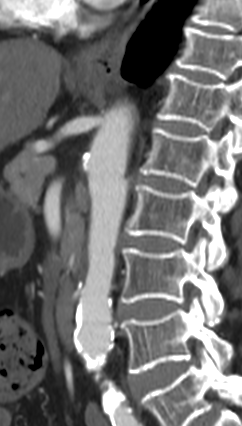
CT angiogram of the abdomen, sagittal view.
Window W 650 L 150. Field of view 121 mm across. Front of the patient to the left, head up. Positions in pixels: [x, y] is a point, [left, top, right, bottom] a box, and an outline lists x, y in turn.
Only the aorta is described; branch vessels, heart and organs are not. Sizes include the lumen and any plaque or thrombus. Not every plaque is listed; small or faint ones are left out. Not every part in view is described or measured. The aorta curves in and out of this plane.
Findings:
Abdominal aorta outline [113, 107, 127, 107, 133, 121, 129, 137, 134, 156, 124, 171, 131, 194, 116, 236, 119, 264, 109, 284, 112, 347, 99, 368, 89, 368, 73, 335, 82, 294, 78, 268, 85, 264, 82, 258, 88, 251, 92, 206, 84, 157, 99, 129, 100, 116]: no aneurysm, dissection or stenosis, greatest width here about 20 mm. Non-calcified plaque or thrombus: [84, 270]; [130, 151]. Calcified plaque: [78, 317]; [80, 285]; [86, 156]; [109, 301]; [112, 334].
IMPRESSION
No aneurysm, dissection or stenosis here. Atherosclerosis, with calcified and non-calcified wall material.